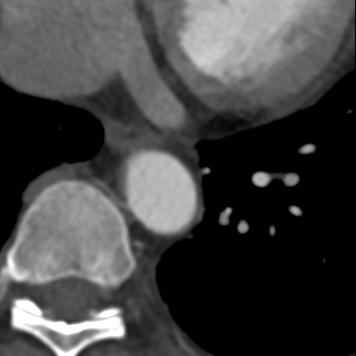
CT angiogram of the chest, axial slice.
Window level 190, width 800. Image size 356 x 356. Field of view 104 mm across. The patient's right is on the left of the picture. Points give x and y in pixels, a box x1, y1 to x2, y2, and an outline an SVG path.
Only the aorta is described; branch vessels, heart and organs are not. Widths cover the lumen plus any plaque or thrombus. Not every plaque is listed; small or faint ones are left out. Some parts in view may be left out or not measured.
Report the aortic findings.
Descending thoracic aorta outline M141 152H164L192 178L194 213L176 232H157L147 227L129 206L126 170Z: single lumen, without aneurysm or stenosis, short axis about 20 mm (oblique cut).